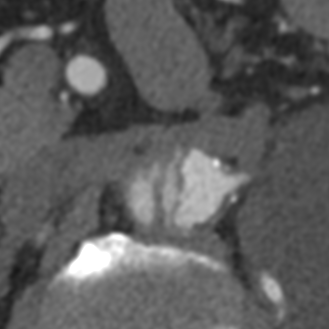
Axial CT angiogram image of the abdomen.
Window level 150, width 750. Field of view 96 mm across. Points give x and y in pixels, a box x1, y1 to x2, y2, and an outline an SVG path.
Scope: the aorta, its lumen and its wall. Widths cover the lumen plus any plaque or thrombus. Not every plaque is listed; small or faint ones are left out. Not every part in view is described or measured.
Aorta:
Abdominal aorta x1=133 y1=152 x2=231 y2=227: dissection, 29 x 18 mm. True lumen: (x=203, y=189), along the left wall. False lumen: (x=143, y=203), along the right wall, about 260 HU. Wall calcification: (x=215, y=163), on the left anterior side.
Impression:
Dissection of the abdominal aorta. Calcified plaque.